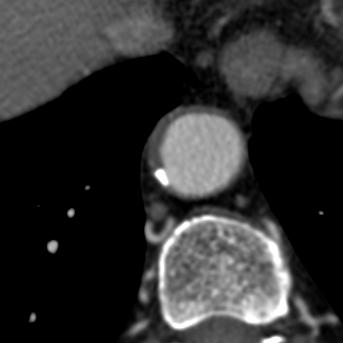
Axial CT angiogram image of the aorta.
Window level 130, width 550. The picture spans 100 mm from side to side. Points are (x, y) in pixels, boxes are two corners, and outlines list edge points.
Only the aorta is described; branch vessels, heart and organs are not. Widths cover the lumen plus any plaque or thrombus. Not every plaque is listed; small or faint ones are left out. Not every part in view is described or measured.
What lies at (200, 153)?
Contrast-filled lumen of the aorta.
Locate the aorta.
(150, 116)-(239, 193).
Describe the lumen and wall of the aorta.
Contrast-filled lumen: about 210 HU. Non-calcified plaque or thrombus: outline (163, 127) (168, 130) (160, 151) (164, 164) (154, 169) (150, 149) (155, 134), on the right side. Wall calcification: (160, 174), along the right posterior wall.
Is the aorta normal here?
Not aneurysmal, dissected or narrowed.
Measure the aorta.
26 x 23 mm.